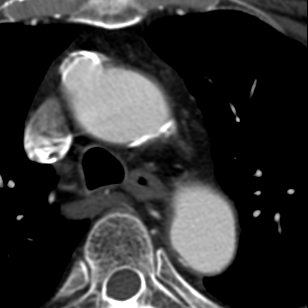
Axial CT angiography image of the chest.
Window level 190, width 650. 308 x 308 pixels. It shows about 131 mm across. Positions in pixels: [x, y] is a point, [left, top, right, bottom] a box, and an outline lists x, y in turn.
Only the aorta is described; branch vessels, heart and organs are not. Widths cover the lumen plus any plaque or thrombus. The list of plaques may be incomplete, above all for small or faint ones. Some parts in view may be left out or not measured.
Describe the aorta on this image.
Ascending aorta [61, 49, 173, 145]: single lumen, without aneurysm or stenosis, short axis about 32 mm (oblique cut). Patent lumen: about 330 HU. Calcified plaque: [90, 54], along the anterior wall; [144, 138], on the left posterior side.
Descending aorta [167, 179, 235, 275]: not aneurysmal, dissected or narrowed, about 29 mm wide, cut at a slant. Non-calcified wall material: [191, 183], along the anterior wall, about 80 HU.